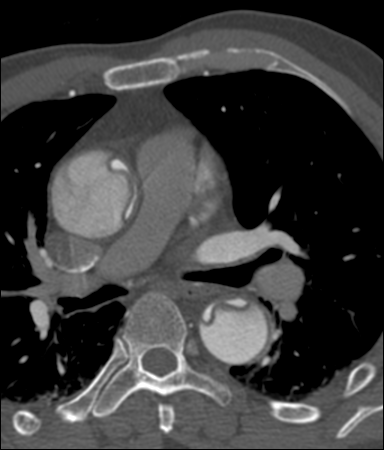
Transverse CT angiography image through the chest.
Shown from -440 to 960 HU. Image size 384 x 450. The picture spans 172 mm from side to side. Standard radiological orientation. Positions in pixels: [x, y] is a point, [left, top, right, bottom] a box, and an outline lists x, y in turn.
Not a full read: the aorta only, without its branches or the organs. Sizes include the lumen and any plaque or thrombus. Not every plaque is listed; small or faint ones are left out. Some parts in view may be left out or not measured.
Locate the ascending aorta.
[53, 150, 137, 237].
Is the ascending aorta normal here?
Dissection, with two lumens.
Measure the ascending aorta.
40 x 38 mm.
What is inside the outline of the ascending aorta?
True lumen: outline [115, 158, 120, 159, 128, 167, 129, 188, 119, 185, 119, 181, 111, 173, 110, 163], on the left anterior side; outline [132, 197, 135, 197, 132, 212, 125, 216, 124, 209], on the left side. False lumen: [85, 199], near 360 HU.
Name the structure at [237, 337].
False lumen of the descending thoracic aorta.
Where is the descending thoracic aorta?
[200, 299, 269, 363].
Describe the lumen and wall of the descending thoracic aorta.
True lumen: [206, 316], on the right anterior side; [238, 302], on the anterior side. False lumen: outline [251, 303, 261, 309, 269, 336, 269, 347, 260, 353, 259, 358, 254, 357, 251, 362, 226, 363, 213, 356, 201, 339, 200, 326, 210, 326, 219, 311, 244, 311], near 510 HU.
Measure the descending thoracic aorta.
Diameter about 31 mm.
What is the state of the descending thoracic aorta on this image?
Dissected, with a true and a false lumen.
The ascending aorta is involved: Stanford type A.